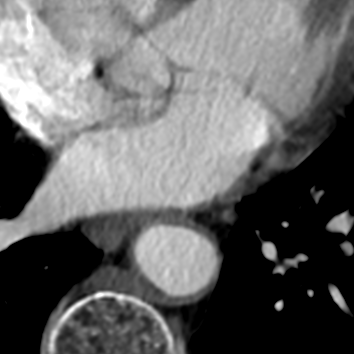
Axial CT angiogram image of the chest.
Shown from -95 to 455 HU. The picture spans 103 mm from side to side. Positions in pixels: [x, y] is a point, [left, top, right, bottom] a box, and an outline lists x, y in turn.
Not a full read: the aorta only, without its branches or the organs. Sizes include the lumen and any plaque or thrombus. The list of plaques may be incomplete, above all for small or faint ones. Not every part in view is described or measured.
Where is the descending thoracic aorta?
Outline [166, 220, 185, 220, 201, 227, 218, 253, 211, 283, 192, 297, 159, 297, 136, 274, 134, 252, 138, 239, 150, 227].
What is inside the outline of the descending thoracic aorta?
Contrast-filled lumen: outline [159, 225, 194, 231, 196, 238, 203, 238, 213, 248, 213, 271, 197, 290, 183, 295, 167, 293, 138, 264, 138, 239, 150, 227], near 310 HU. Non-calcified wall material: outline [138, 267, 166, 293, 165, 297, 151, 293, 140, 282], on the right posterior side, about 70 HU.
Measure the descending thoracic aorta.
Diameter about 24 mm.
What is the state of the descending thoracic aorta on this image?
Single lumen, without aneurysm or stenosis.